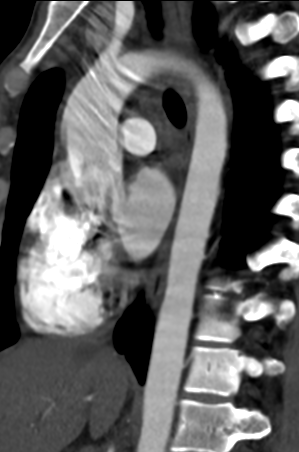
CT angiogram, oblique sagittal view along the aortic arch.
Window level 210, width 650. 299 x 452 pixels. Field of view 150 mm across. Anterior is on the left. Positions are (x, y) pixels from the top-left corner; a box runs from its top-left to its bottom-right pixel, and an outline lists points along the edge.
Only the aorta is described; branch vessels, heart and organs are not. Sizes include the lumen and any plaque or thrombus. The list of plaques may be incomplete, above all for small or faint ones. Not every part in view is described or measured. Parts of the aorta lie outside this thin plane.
FINDINGS
Aorta from the ascending part to the arch outline (127, 26) (120, 41) (123, 54) (164, 53) (185, 62) (187, 71) (184, 66) (182, 71) (171, 66) (154, 71) (123, 100) (116, 116) (122, 130) (122, 170) (66, 170) (62, 120) (68, 98) (113, 39) (113, 29): normal, up to about 28 mm wide on this picture.
Aorta from the descending thoracic part to the diaphragm outline (189, 64) (219, 95) (225, 114) (225, 153) (195, 277) (183, 366) (166, 445) (164, 451) (138, 451) (144, 389) (196, 136) (198, 85) (193, 82) (192, 75) (189, 77): unremarkable, greatest width here about 16 mm.
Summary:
Normal aorta here.